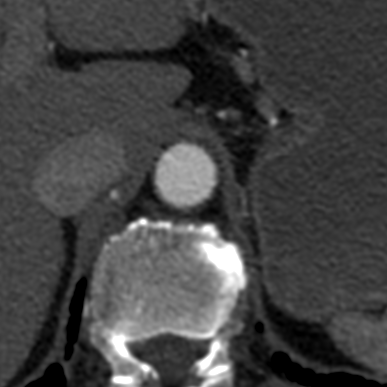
Transverse CT angiography image through the aorta.
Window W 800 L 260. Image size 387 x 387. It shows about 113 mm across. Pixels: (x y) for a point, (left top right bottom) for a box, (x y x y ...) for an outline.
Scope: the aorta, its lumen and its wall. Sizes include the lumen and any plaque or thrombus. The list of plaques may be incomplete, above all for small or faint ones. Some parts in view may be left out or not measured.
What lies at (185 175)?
Lumen of the aorta.
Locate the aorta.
(155 144 216 205).
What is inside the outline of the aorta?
Lumen: near 380 HU.
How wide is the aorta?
18 x 18 mm.
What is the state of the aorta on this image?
Unremarkable.